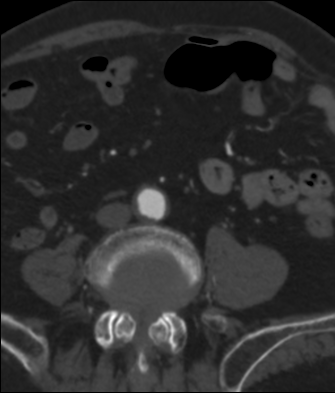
CT angiogram of the abdomen, axial slice.
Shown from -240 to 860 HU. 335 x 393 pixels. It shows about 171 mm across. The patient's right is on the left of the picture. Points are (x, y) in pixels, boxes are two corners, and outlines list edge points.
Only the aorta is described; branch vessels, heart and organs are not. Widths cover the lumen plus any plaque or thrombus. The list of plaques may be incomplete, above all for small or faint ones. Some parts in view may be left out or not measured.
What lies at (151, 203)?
Patent lumen of the abdominal aorta.
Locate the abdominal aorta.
(132, 189)-(171, 220).
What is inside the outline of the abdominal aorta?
Patent lumen: (151, 203). Non-calcified wall material: outline (134, 198) (137, 199) (137, 209) (143, 216) (142, 218) (137, 216) (132, 208), along the right wall; (168, 206), along the left wall.
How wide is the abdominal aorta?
About 16 mm wide, cut at a slant.
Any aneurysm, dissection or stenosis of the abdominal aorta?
Not aneurysmal, dissected or narrowed.